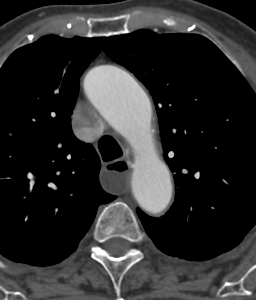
Axial CT angiography image of the upper chest.
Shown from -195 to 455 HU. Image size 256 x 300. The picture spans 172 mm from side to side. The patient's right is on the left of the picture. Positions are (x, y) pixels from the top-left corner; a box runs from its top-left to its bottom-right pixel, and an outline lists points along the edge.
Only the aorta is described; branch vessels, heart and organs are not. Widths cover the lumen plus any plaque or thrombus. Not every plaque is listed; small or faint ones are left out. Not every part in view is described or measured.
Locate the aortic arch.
Outline (100, 66) (112, 66) (124, 71) (148, 98) (150, 123) (153, 126) (151, 141) (157, 158) (168, 172) (171, 186) (169, 200) (159, 211) (146, 209) (134, 195) (132, 177) (136, 151) (129, 140) (101, 114) (86, 93) (84, 81) (87, 74).
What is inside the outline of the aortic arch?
Contrast-filled lumen: about 280 HU.
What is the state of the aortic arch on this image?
Not aneurysmal, dissected or narrowed.
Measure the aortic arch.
Cut lengthwise, about 32 mm wide.